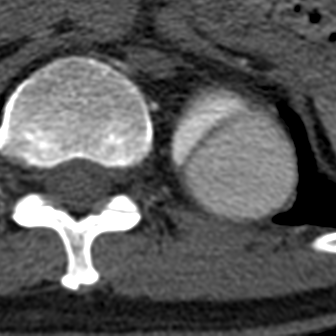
CT angiography of the aorta, axial slice.
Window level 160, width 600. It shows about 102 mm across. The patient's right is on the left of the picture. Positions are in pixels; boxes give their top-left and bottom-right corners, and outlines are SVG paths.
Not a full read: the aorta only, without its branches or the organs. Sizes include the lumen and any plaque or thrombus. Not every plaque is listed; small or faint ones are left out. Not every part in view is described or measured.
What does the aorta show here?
Aorta x1=169 y1=88 x2=296 y2=221: dissected, with a true and a false lumen, 44 x 35 mm. True lumen: outline M217 90L244 102L230 116L223 100L212 116L220 119L221 124L207 129L197 146L184 152L186 159L177 164L172 145L180 120L194 111V102L201 95Z, on the right anterior side. False lumen: outline M247 112H262L287 142L295 178L287 196L264 215L225 217L194 195L198 185L185 168L198 148L209 146V137H218L230 121Z, on the left posterior side, about 200 HU. Non-calcified wall material: (x=182, y=113), on the right anterior side; (x=253, y=106), on the left anterior side.